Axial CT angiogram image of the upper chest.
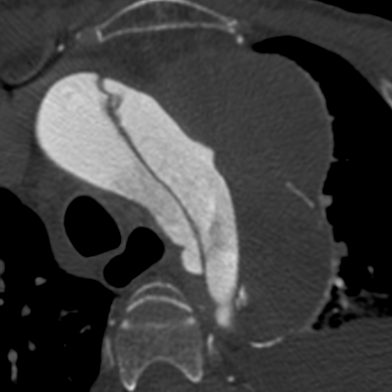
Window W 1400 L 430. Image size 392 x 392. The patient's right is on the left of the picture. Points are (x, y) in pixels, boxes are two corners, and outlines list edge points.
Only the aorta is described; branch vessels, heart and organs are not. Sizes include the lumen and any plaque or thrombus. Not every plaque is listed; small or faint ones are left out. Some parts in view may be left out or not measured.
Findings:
Aortic arch (36, 51)-(326, 346): aneurysm with dissection. True lumen: (181, 163), near 710 HU. False lumen: outline (77, 71) (86, 71) (94, 77) (94, 88) (105, 97) (103, 104) (119, 134) (180, 199) (189, 227) (201, 245) (200, 275) (189, 273) (181, 265) (183, 247) (165, 236) (146, 207) (77, 180) (55, 166) (38, 145) (36, 112) (42, 97) (59, 78), near 770 HU. Non-calcified plaque or thrombus: outline (189, 274) (203, 276) (205, 290) (214, 304) (211, 317) (204, 314) (204, 304) (197, 302) (190, 288); outline (204, 51) (255, 51) (292, 67) (315, 90) (326, 117) (324, 163) (312, 193) (294, 175) (287, 179) (321, 217) (324, 286) (305, 321) (264, 339) (228, 333) (234, 311) (254, 293) (238, 279) (236, 211) (225, 170) (215, 165) (215, 151) (156, 99) (168, 74).
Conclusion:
Aneurysm with dissection of the aortic arch.